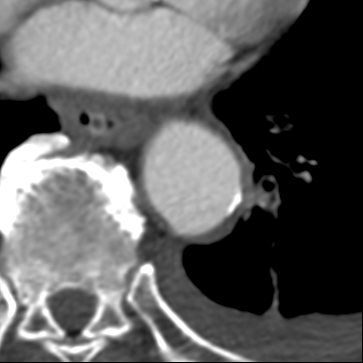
Axial CT angiography image of the chest.
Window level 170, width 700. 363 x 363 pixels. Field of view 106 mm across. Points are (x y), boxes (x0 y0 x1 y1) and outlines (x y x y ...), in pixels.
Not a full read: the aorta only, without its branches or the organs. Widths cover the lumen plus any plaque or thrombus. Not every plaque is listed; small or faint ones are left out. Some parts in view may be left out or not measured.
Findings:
Descending thoracic aorta outline (170 119 201 124 224 138 245 161 249 179 245 209 224 233 212 238 184 238 172 233 154 215 142 187 147 145): not aneurysmal, dissected or narrowed, short axis about 30 mm (oblique cut). Non-calcified plaque or thrombus: outline (226 218 233 218 234 222 224 233 204 238 205 232), on the left posterior side. Calcified plaque: (237 199), on the left posterior side.
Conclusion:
No aneurysm, dissection or stenosis here. Atherosclerosis, with calcified plaque and non-calcified plaque or thrombus.